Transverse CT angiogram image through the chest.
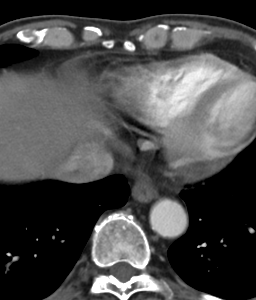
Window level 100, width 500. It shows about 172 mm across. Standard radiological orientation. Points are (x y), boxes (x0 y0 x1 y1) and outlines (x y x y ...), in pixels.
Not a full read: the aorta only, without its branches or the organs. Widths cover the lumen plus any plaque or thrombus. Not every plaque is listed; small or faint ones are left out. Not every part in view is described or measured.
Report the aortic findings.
Descending aorta (148 198 190 240): no aneurysm, dissection or stenosis, 28 x 28 mm. Lumen: outline (165 201 169 201 172 205 174 203 176 206 179 206 184 214 184 224 177 234 164 235 155 229 152 224 152 211 161 202). Non-calcified wall material: (187 223), on the left side.